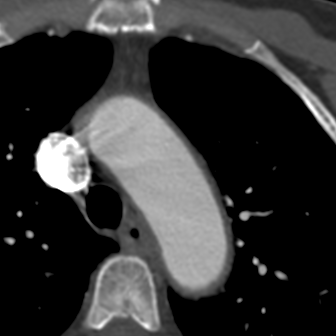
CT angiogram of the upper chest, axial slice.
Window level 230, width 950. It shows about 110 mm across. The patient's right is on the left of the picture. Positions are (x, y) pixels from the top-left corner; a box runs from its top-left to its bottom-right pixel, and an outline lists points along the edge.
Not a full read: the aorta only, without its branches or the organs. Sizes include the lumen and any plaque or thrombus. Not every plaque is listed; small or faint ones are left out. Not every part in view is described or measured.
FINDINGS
Aortic arch outline (116, 96) (131, 96) (155, 111) (181, 139) (210, 187) (230, 243) (230, 268) (226, 276) (207, 291) (182, 291) (164, 277) (147, 245) (147, 221) (143, 213) (111, 168) (88, 146) (88, 118) (106, 100): no aneurysm, dissection or stenosis, seen along its length, about 25 mm in width. Lumen: about 390 HU. Non-calcified wall material: (153, 245), near 60 HU.
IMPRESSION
No aneurysm, dissection or stenosis here. Atherosclerosis, with non-calcified plaque or thrombus.